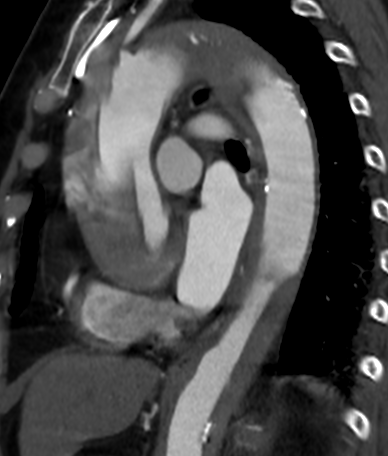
Oblique sagittal (candy-cane) CT angiography reformat of the thoracic aorta.
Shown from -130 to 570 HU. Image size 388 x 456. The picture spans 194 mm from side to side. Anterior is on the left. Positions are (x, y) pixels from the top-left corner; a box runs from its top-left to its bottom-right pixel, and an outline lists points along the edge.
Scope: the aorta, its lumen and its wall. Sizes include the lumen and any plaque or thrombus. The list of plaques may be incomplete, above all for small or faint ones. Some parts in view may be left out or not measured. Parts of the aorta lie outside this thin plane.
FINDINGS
Aorta from the ascending part to the diaphragm (65, 43)-(320, 455): dissection, up to about 38 mm wide on this picture. True lumen: outline (140, 50) (155, 50) (158, 53) (165, 51) (179, 62) (179, 75) (175, 86) (171, 88) (168, 97) (162, 103) (156, 125) (150, 129) (151, 132) (146, 137) (100, 137) (100, 106) (104, 100) (109, 99) (113, 90) (113, 69) (119, 64) (122, 51) (134, 56); outline (271, 280) (273, 289) (260, 312) (254, 314) (254, 322) (200, 433) (204, 437) (200, 443) (200, 455) (166, 455) (170, 421) (179, 394) (195, 374) (202, 356) (219, 342) (232, 321) (245, 309) (253, 287) (258, 282); outline (258, 66) (265, 66) (292, 98) (293, 109) (301, 113) (307, 126) (312, 152) (314, 200) (307, 247) (297, 270) (286, 275) (271, 266) (265, 269) (262, 241) (269, 173) (250, 114) (250, 99) (257, 87) (253, 69). False lumen: outline (111, 61) (117, 61) (118, 64) (112, 69) (112, 90) (109, 97) (108, 99) (103, 98) (99, 106) (98, 136) (72, 137) (71, 124) (76, 122) (74, 118) (79, 114) (76, 110) (81, 107) (81, 99) (87, 97) (85, 95) (87, 86) (84, 82) (89, 79) (88, 71); outline (142, 43) (251, 46) (258, 61) (256, 67) (249, 66) (256, 79) (249, 97) (251, 119) (246, 119) (232, 97) (221, 96) (222, 86) (216, 84) (219, 78) (208, 70) (181, 70) (180, 59) (165, 50) (127, 52); outline (262, 212) (260, 272) (294, 273) (291, 295) (281, 324) (271, 326) (269, 341) (235, 394) (214, 455) (201, 455) (202, 441) (212, 444) (209, 414) (254, 316) (274, 289) (271, 279) (261, 278) (238, 311) (245, 276) (255, 265) (253, 241).
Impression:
Dissection of the ascending aorta, aortic arch and descending thoracic aorta. Stanford type A dissection, since it involves the ascending aorta.